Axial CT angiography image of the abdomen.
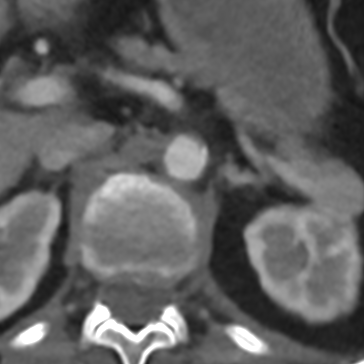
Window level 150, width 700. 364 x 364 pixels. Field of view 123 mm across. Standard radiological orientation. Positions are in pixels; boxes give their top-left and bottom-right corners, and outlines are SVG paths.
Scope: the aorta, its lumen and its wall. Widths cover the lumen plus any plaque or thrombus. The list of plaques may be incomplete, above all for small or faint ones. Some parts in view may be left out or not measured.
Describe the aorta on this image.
[{"segment": "abdominal aorta", "location": "outline M175 139H189L205 151V161L195 177H171L167 173L165 154Z", "finding": "not aneurysmal, dissected or narrowed", "size": "about 14 mm across"}]